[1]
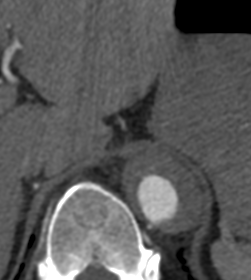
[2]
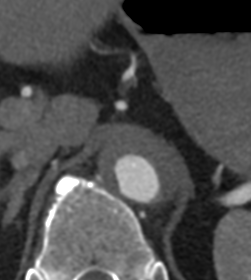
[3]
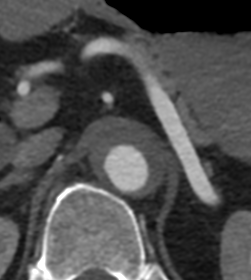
CT angiography of the aorta, axial stack going downward.
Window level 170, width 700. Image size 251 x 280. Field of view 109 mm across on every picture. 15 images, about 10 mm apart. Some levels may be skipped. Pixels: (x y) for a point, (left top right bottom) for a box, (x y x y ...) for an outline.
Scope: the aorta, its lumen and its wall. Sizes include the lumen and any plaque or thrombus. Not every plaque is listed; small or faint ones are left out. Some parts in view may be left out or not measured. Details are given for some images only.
Image 2. Aorta outline (122 132 151 135 164 145 178 168 178 182 173 193 165 201 126 201 104 180 98 168 98 151): non-enhancing thickening of the wall that narrows the lumen, short axis about 29 mm (oblique cut). Lumen: (137 178), on the posterior side, taking 35% of the vessel's area. Wall thickening: (147 148), nearly circumferential.
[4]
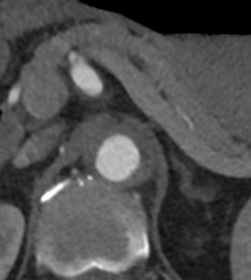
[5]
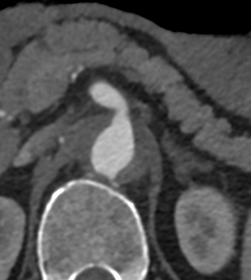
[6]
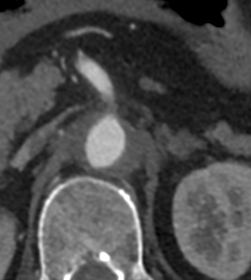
Image 5. Aorta outline (110 104 123 104 127 108 128 117 139 123 148 132 151 140 148 164 126 181 109 179 98 171 87 171 81 162 84 137 97 121 103 119): non-enhancing thickening of the wall, about 31 mm across. Lumen: (113 149), 50% of the cross-section. Wall thickening: (91 138), on the right side; (141 151), along the left wall.
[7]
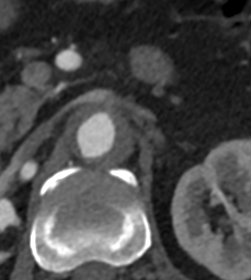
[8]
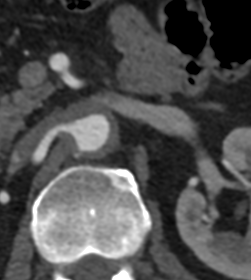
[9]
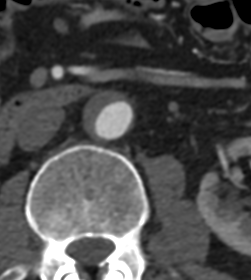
Image 7. Aorta outline (89 103 114 104 130 120 133 143 130 151 120 161 97 164 81 156 72 147 69 139 70 119 81 106): non-enhancing thickening of the wall that narrows the lumen, about 28 mm across. Lumen: (96 136), 40% of the cross-section. Wall thickening: (123 138), around most of the circumference.
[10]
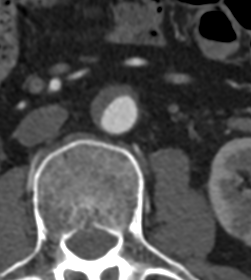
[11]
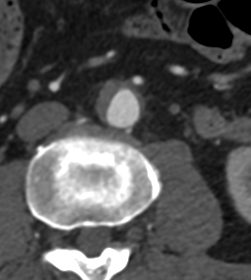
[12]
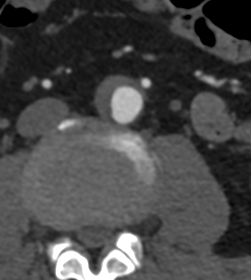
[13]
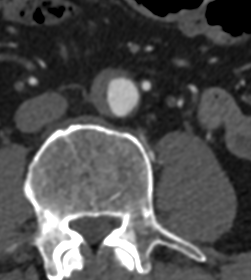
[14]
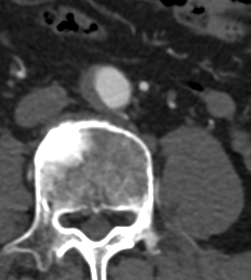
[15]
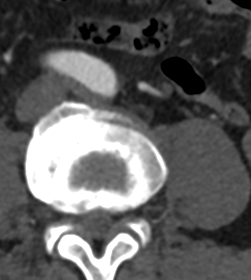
Image 15. Abdominal aorta outline (64 49 78 50 105 63 114 73 114 91 100 96 83 96 60 82 52 74 49 56): not aneurysmal, dissected or narrowed, at or near the bifurcation, short axis about 17 mm. Lumen: (90 72). Non-calcified wall material: (75 85).
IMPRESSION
Non-enhancing wall thickening of the aorta, seen from images 1 to 8. Non-calcified plaque or thrombus.